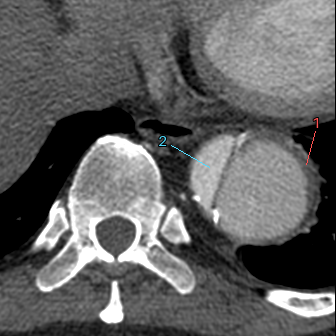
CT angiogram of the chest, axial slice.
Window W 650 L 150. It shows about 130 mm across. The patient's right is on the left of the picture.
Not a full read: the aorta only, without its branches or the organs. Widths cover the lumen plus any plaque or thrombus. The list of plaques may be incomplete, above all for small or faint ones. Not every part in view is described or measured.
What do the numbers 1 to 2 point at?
1. Non-calcified plaque or thrombus in the descending thoracic aorta.
2. True lumen of the descending thoracic aorta.
Aneurysm with dissection of the descending thoracic aorta. Aortic wall calcification.